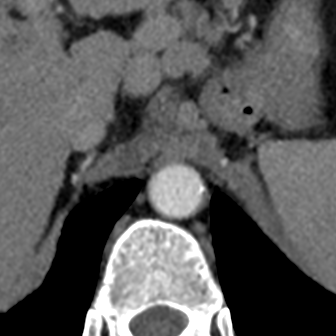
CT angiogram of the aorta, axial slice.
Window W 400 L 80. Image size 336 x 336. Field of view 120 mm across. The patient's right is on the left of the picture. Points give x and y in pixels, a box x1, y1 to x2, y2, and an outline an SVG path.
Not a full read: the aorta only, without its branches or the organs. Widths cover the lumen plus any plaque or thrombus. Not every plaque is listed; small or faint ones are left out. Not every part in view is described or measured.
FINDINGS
Aorta x1=153 y1=166 x2=208 y2=216: not aneurysmal, dissected or narrowed, 20 x 17 mm. Non-calcified plaque or thrombus: (x=204, y=201), on the left side, about 40 HU.
IMPRESSION
No aneurysm, dissection or stenosis here. Atherosclerosis, with non-calcified plaque or thrombus.